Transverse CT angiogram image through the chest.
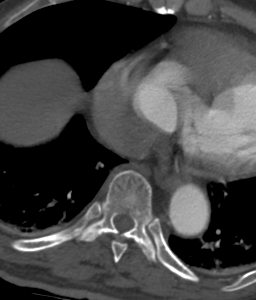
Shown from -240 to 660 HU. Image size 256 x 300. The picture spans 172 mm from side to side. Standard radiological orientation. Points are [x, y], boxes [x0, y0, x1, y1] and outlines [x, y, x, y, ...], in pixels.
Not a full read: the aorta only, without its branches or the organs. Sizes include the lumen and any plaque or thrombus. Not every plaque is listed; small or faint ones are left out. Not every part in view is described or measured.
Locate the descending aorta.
Outline [185, 186, 191, 186, 197, 189, 202, 194, 207, 207, 207, 216, 204, 226, 198, 232, 192, 234, 180, 232, 174, 226, 170, 217, 173, 196, 180, 188].
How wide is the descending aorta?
About 25 mm wide, cut at a slant.
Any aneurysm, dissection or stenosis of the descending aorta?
No aneurysm, dissection or stenosis.
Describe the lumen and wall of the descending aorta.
Lumen: near 350 HU.